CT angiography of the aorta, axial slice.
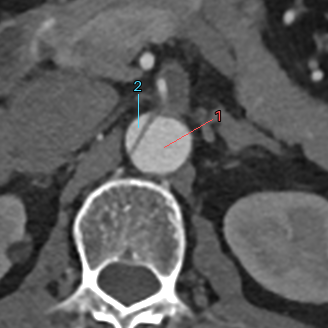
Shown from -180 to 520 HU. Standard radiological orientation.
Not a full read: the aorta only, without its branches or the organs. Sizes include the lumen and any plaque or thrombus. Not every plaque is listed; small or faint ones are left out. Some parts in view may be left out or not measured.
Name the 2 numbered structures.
1. False lumen of the aorta.
2. True lumen of the aorta.
Dissection of the aorta.